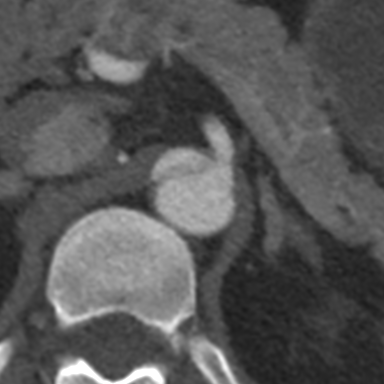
CT angiography of the aorta, axial slice.
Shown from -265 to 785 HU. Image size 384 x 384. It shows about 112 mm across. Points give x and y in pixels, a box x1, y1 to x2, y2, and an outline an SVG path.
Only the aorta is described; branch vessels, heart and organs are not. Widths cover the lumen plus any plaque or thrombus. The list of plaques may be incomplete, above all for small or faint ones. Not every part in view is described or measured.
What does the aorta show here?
Aorta x1=151 y1=149 x2=233 y2=233: dissected, with a true and a false lumen, about 25 mm across. True lumen: (x=202, y=207), along the posterior wall, about 420 HU. False lumen: outline M168 149H193L211 158L213 154H223L231 162L233 178L210 181L197 176L183 182L152 176L153 164Z, along the anterior wall, near 360 HU.